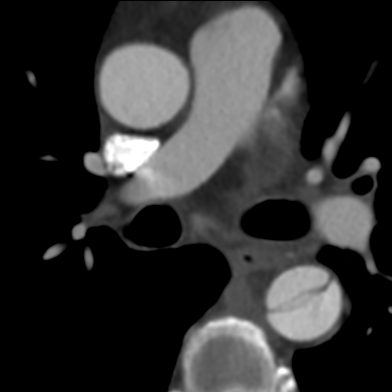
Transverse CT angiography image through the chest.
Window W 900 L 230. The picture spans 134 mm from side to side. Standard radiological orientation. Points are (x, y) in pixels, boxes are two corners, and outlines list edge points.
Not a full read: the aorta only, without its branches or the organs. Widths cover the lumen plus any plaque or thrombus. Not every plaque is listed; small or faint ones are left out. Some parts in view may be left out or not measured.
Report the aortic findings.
Ascending aorta (99, 43)-(190, 129): not aneurysmal, dissected or narrowed, diameter about 30 mm.
Descending aorta (266, 265)-(341, 340): dissection, with two lumens, about 26 mm across. True lumen: outline (299, 265) (321, 267) (327, 278) (314, 294) (298, 291) (279, 307) (268, 307) (266, 292) (271, 283) (283, 271), on the right anterior side. False lumen: (304, 317), along the posterior wall, about 420 HU.
The ascending aorta is spared here and on the rest of the scan: Stanford type B.